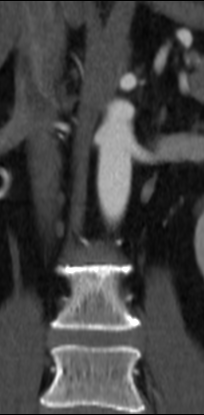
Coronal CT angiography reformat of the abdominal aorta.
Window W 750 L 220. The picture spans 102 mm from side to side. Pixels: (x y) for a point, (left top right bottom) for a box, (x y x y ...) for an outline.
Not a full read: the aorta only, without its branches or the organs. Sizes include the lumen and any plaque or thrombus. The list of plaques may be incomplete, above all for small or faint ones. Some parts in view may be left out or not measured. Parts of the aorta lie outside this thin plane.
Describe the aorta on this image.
Abdominal aorta (98 103 134 219): not aneurysmal, dissected or narrowed, up to about 18 mm wide on this picture.